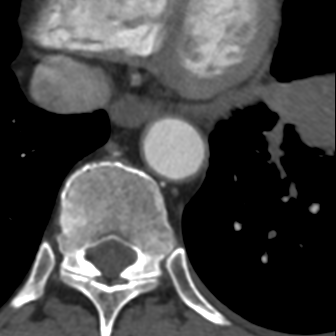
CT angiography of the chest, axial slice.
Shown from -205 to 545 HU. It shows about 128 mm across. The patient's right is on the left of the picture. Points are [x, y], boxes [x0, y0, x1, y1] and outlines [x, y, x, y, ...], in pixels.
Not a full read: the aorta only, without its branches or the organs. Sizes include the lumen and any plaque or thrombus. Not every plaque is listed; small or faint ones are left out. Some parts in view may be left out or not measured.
FINDINGS
Descending aorta [141, 118, 205, 178]: single lumen, without aneurysm or stenosis, measuring 26 by 22 mm. Contrast-filled lumen: near 340 HU.
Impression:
No aneurysm, dissection or stenosis here.